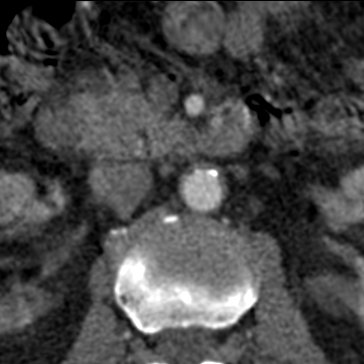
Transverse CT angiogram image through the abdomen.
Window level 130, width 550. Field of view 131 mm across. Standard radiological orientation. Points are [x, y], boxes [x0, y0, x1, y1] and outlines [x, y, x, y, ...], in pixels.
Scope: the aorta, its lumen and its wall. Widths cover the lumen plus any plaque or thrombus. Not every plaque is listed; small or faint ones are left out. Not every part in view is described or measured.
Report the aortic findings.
[{"segment": "abdominal aorta", "location": "[182, 165, 224, 211]", "finding": "not aneurysmal, dissected or narrowed", "size": "17 x 15 mm", "patent lumen": "outline [204, 172, 219, 181, 220, 200, 207, 211, 200, 211, 186, 201, 182, 185, 191, 175], near 230 HU"}]